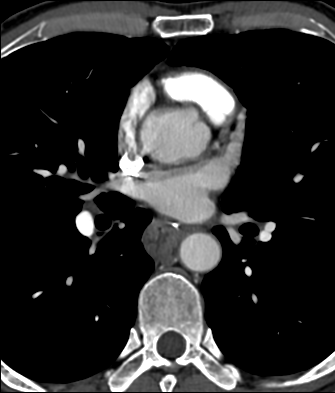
Transverse CT angiography image through the chest.
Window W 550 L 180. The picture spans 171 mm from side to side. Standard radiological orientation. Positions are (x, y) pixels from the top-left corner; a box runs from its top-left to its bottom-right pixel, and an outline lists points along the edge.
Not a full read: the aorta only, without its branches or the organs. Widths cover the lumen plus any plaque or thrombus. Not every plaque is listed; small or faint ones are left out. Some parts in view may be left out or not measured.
Findings:
Proximal ascending aorta (140, 109)-(209, 163): no aneurysm, dissection or stenosis, about 28 mm wide, cut at a slant. Contrast-filled lumen: about 280 HU.
Descending thoracic aorta (181, 233)-(219, 270): not aneurysmal, dissected or narrowed, 20 x 19 mm.
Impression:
No aneurysm, dissection or stenosis here.